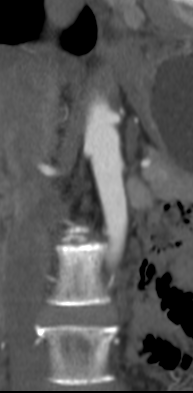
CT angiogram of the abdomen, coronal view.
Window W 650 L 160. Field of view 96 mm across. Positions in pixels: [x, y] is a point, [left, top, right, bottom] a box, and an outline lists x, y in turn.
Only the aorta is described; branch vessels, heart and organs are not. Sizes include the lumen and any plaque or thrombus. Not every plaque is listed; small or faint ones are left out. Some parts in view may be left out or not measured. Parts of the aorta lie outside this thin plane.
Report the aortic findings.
Abdominal aorta outline [94, 106, 105, 106, 108, 111, 117, 116, 112, 127, 117, 135, 117, 146, 122, 165, 120, 179, 126, 218, 122, 241, 117, 252, 110, 252, 111, 240, 107, 231, 106, 213, 98, 180, 94, 173, 93, 155, 85, 149, 89, 118]: single lumen, without aneurysm or stenosis, greatest width here about 16 mm.